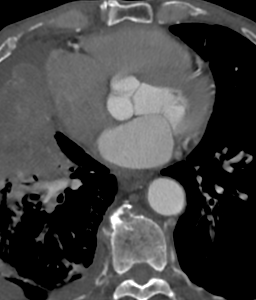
Axial CT angiogram image of the chest.
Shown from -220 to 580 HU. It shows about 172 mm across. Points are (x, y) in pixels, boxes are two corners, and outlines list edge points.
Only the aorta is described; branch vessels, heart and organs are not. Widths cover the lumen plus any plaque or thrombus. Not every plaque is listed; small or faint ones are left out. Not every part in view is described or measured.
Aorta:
Descending aorta (149, 180)-(182, 213): single lumen, without aneurysm or stenosis, diameter about 23 mm.
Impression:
No aneurysm, dissection or stenosis here.